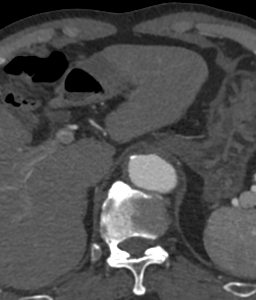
Transverse CT angiogram image through the aorta.
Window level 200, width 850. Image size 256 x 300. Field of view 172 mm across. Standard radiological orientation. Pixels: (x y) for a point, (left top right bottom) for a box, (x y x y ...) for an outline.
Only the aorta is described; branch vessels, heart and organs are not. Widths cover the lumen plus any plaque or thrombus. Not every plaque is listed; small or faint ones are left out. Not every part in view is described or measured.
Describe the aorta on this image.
[{"segment": "aorta", "location": "(124 154 176 192)", "finding": "not aneurysmal, dissected or narrowed", "size": "about 24 mm wide, cut at a slant", "non-calcified plaque or thrombus": "(126 174), on the right side", "wall calcification": "(132 157), on the right anterior side"}]